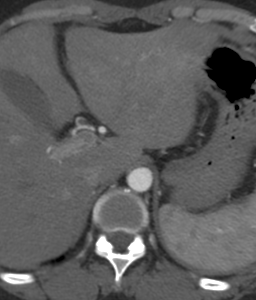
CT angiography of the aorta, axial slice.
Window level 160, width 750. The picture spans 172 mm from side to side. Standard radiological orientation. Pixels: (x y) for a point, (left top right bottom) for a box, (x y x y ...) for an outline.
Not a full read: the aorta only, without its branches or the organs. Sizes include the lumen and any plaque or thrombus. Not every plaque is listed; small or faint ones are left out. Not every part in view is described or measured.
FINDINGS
Aorta outline (137 168 145 169 151 178 149 187 141 192 132 190 127 182 129 173): normal, 17 x 17 mm.
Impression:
Normal aorta here.